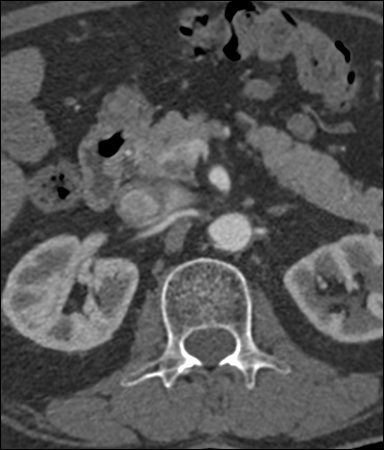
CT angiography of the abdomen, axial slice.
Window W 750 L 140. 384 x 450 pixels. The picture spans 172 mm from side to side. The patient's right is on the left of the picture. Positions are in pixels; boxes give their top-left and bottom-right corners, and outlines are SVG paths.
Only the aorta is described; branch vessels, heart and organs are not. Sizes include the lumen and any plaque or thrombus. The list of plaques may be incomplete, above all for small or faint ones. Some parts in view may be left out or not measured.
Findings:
Abdominal aorta x1=210 y1=215 x2=249 y2=248: single lumen, without aneurysm or stenosis, 18 x 15 mm. Lumen: near 290 HU.
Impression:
No aneurysm, dissection or stenosis here.